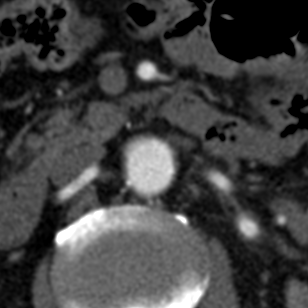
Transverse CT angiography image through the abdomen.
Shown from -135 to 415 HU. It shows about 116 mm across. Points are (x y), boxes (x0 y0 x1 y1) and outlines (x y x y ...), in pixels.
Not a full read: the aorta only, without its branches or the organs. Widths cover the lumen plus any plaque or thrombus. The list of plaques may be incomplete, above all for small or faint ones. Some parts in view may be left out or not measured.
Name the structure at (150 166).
Contrast-filled lumen of the abdominal aorta.
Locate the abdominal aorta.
(128 139 173 193).
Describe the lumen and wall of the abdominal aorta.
Contrast-filled lumen: near 300 HU.
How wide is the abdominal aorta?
Measuring 22 by 17 mm.
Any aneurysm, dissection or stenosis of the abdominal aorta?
Not aneurysmal, dissected or narrowed.